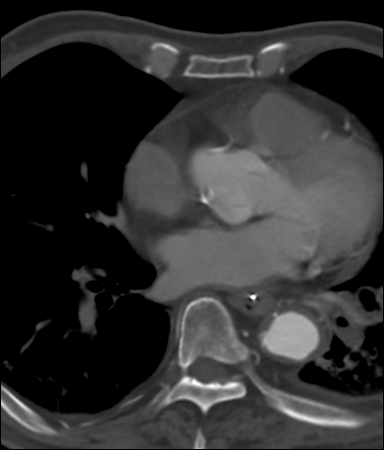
Transverse CT angiography image through the chest.
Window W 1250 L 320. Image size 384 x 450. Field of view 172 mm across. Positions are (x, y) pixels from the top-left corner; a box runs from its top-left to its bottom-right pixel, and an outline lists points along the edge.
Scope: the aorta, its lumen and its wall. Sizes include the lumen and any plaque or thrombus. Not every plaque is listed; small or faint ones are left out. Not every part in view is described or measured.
Findings:
Descending thoracic aorta (258, 309)-(321, 362): not aneurysmal, dissected or narrowed, measuring 29 by 24 mm. Contrast-filled lumen: (297, 337), near 520 HU. Non-calcified plaque or thrombus: outline (267, 315) (272, 315) (273, 319) (269, 327) (260, 329), on the right anterior side.
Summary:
No aneurysm, dissection or stenosis here. Non-calcified plaque or thrombus.